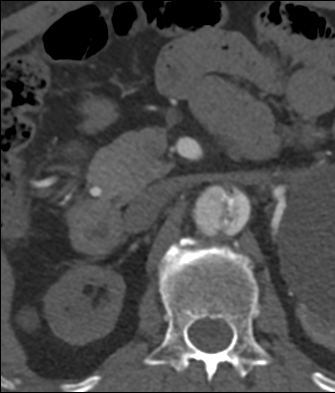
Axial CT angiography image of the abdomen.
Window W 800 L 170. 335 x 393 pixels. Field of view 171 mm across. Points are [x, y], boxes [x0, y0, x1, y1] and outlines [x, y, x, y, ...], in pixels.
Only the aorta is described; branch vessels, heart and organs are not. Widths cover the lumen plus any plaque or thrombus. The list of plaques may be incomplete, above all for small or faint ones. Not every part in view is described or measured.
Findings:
Abdominal aorta [198, 187, 248, 233]: dissected, with a true and a false lumen, 28 x 23 mm. True lumen: [241, 204], on the left side, about 300 HU. False lumen: [209, 220], along the right wall, about 250 HU. Calcified plaque: [231, 201], on the left anterior side.
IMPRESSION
Dissection of the abdominal aorta. Calcified plaque.